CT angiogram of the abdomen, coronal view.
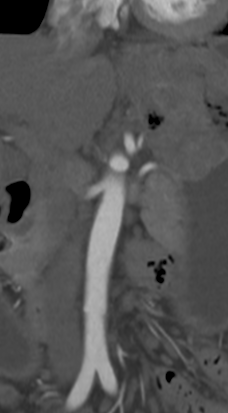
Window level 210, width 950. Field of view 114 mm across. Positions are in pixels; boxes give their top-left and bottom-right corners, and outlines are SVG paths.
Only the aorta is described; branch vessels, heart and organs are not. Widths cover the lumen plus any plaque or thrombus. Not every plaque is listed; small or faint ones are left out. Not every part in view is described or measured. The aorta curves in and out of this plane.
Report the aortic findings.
Abdominal aorta outline M115 155L122 157L126 167L120 173L124 216L117 257L106 280L102 315L106 355L113 373H80L87 332L88 247L104 194L95 191L94 187L115 174L110 165L111 157Z: single lumen, without aneurysm or stenosis, up to about 14 mm wide on this picture.